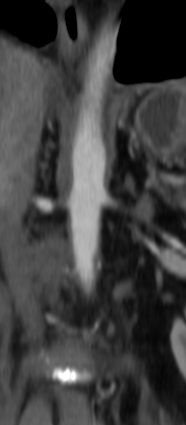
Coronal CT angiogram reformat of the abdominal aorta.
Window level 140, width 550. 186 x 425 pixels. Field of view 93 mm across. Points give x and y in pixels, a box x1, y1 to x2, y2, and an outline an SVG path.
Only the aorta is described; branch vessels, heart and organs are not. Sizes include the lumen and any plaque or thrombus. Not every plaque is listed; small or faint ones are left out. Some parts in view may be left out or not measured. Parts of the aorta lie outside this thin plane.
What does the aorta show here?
Aorta from the diaphragm to the abdominal part outline M100 41L111 49L104 59L107 67L94 106L104 151L106 195L98 206L91 257L102 259L94 290L84 295L80 279L72 272L76 251L69 199L75 177L73 147L89 103L91 66Z: not aneurysmal, dissected or narrowed, up to about 16 mm wide on this picture. Non-calcified wall material: (x=87, y=286), near 90 HU.